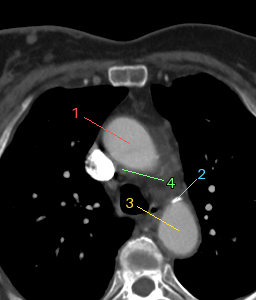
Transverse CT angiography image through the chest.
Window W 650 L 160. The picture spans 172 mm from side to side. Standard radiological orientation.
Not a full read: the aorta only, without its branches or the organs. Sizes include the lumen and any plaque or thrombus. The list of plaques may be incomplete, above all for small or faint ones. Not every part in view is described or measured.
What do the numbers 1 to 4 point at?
1. Patent lumen of the ascending aorta.
2. Wall calcification in the descending thoracic aorta.
3. Patent lumen of the descending thoracic aorta.
4. Non-calcified wall material in the ascending aorta.
No aneurysm, dissection or stenosis here. Atherosclerosis, with calcified plaque and non-calcified plaque or thrombus.